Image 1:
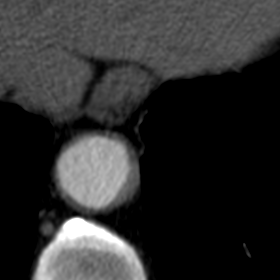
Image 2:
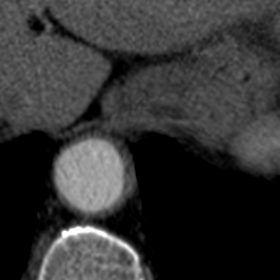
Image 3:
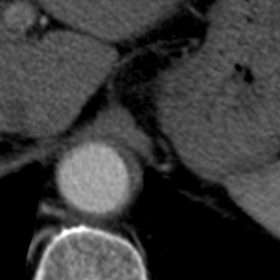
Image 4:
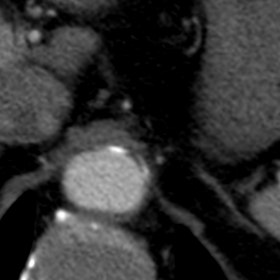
Axial CT angiography series of the aorta from top to bottom.
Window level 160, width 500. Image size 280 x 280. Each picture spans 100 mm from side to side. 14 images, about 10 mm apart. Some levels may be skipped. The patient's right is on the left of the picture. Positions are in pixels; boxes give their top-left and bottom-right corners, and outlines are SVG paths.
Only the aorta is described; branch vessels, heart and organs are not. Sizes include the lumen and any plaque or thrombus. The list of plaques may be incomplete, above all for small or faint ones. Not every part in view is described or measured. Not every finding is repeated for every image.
Image 1. Descending thoracic aorta x1=59 y1=137 x2=128 y2=206: single lumen, without aneurysm or stenosis, 26 x 24 mm.
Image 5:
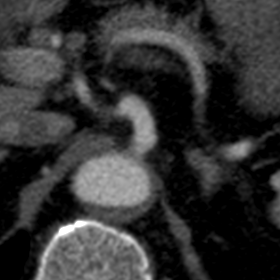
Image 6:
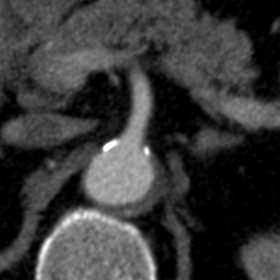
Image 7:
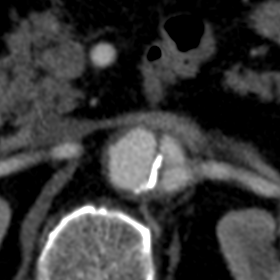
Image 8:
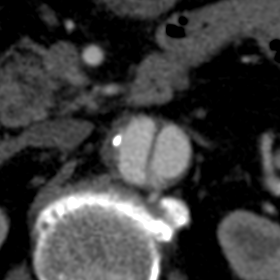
Image 7. Aorta x1=110 y1=130 x2=190 y2=196: dissected, with a true and a false lumen, 29 x 23 mm. True lumen: (x=131, y=159), on the right side. False lumen: (x=174, y=177), on the left side, near 210 HU. Wall calcification: (x=152, y=178), along the posterior wall.
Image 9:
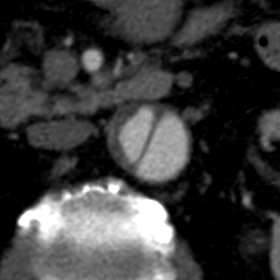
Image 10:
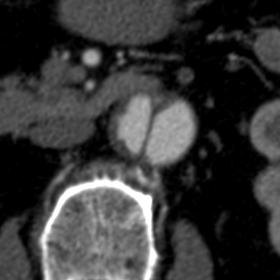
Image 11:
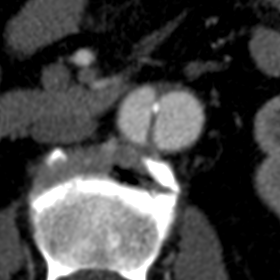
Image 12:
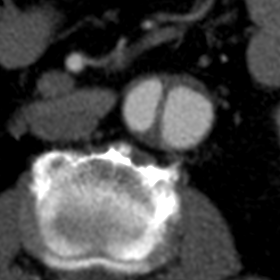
Image 12. Abdominal aorta x1=125 y1=73 x2=210 y2=147: dissection, measuring 30 by 27 mm. True lumen: (x=141, y=106), along the right wall. False lumen: (x=186, y=117), on the left side, about 230 HU. Non-calcified plaque or thrombus: (x=153, y=136).
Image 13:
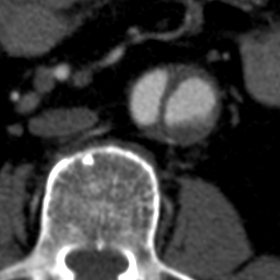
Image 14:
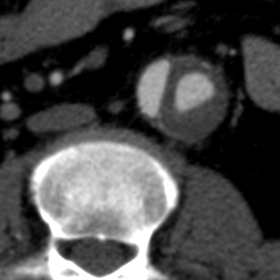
Image 14. Abdominal aorta x1=138 y1=58 x2=223 y2=134: dissection, measuring 31 by 27 mm. True lumen: (x=152, y=87), on the right side. False lumen: (x=193, y=89), on the left side, near 230 HU. Non-calcified plaque or thrombus: (x=193, y=119).
Impression:
Dissection of the aorta, seen from images 7 to 14, widest on image 14 (short axis about 27 mm). Calcified plaque and non-calcified plaque or thrombus.